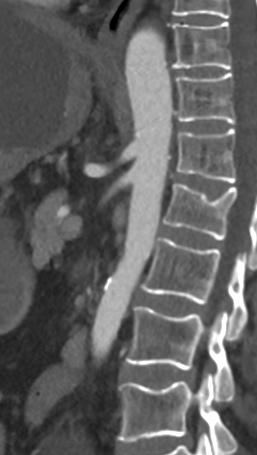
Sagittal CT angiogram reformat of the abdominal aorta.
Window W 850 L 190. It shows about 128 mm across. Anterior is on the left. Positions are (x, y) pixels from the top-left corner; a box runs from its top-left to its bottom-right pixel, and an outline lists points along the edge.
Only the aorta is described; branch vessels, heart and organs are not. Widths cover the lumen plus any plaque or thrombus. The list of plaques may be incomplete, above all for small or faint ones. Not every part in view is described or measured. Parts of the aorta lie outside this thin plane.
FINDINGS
Aorta from the diaphragm to the abdominal part outline (144, 29) (157, 34) (164, 45) (173, 111) (167, 148) (171, 157) (153, 246) (107, 351) (95, 353) (92, 332) (103, 287) (125, 253) (133, 191) (125, 175) (134, 164) (125, 149) (135, 138) (126, 56) (133, 36): not aneurysmal, dissected or narrowed, greatest width here about 21 mm. Calcified plaque: (109, 280).
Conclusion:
No aneurysm, dissection or stenosis here. Atherosclerosis, with aortic wall calcification.